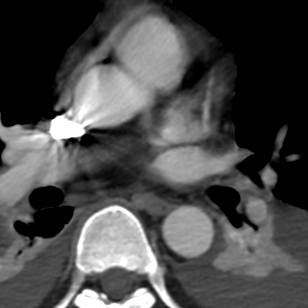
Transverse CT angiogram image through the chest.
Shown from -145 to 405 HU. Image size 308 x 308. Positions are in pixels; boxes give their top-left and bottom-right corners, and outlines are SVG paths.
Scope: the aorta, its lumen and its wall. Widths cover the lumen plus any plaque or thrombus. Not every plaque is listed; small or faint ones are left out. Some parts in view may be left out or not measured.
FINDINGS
Ascending aorta outline M85 73L124 74L133 83L135 114L125 124L88 126L81 121L75 109V92Z: not aneurysmal, dissected or narrowed.
Descending aorta outline M179 209L198 210L210 224L212 234L206 249L194 255L173 249L166 236V220Z: not aneurysmal, dissected or narrowed. Patent lumen: near 200 HU.
Impression:
No aneurysm, dissection or stenosis here.